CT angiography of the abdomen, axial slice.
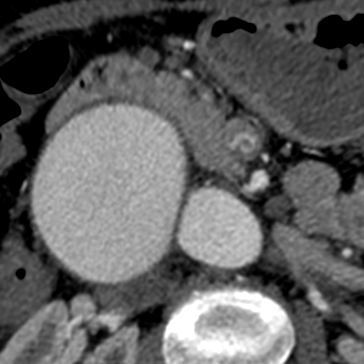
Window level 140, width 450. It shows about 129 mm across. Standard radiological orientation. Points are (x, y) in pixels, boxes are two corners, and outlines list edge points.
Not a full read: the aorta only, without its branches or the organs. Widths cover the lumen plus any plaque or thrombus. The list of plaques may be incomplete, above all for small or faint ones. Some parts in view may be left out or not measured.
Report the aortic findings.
Abdominal aorta outline (92, 103) (131, 103) (166, 115) (186, 141) (185, 189) (229, 192) (258, 222) (260, 250) (253, 259) (241, 267) (211, 265) (189, 255) (171, 238) (166, 251) (146, 271) (128, 280) (95, 282) (61, 263) (34, 230) (31, 181) (40, 149) (55, 125): aneurysmal, short axis about 60 mm (oblique cut).